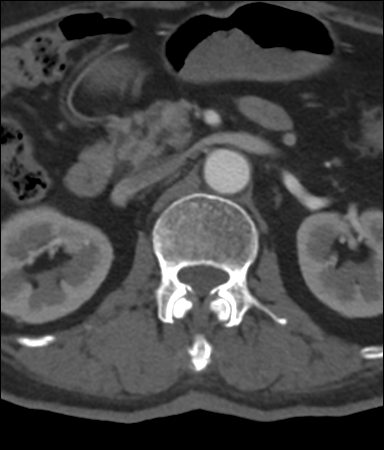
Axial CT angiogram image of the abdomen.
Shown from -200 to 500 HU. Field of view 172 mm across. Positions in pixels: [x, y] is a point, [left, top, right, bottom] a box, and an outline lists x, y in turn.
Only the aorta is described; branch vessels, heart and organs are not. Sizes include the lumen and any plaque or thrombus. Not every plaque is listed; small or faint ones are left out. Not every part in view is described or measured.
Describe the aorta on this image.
Abdominal aorta: [206, 150, 248, 191]
- finding: not aneurysmal, dissected or narrowed
- size: 19 x 19 mm
- contrast-filled lumen: about 280 HU